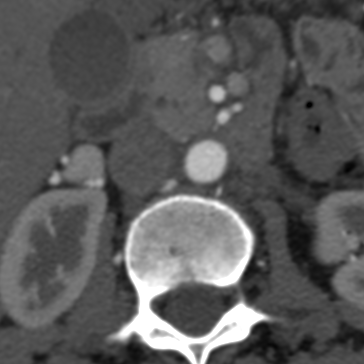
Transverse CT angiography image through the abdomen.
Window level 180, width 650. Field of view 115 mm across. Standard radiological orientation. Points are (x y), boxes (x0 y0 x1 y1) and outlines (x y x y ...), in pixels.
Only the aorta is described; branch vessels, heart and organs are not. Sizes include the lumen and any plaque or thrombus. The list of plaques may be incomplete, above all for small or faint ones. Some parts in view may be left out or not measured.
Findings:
Abdominal aorta (186 140 225 182): normal, 14 x 12 mm. Patent lumen: near 320 HU.
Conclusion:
Normal aorta here.